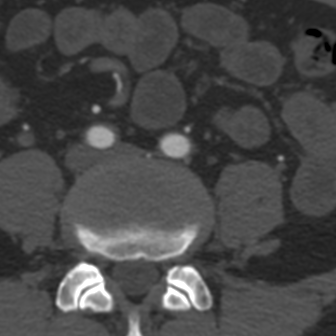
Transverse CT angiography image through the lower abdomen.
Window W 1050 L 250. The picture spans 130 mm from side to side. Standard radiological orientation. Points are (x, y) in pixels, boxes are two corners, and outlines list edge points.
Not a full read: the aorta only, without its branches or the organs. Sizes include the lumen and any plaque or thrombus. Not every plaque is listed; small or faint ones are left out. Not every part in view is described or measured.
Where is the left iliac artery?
(167, 149).
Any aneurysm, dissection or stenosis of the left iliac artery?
No dissection or stenosis seen.